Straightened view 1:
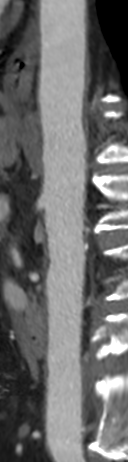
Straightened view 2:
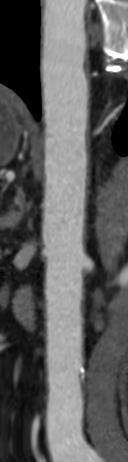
CT angiogram: the aorta straightened along its center line, two perpendicular views.
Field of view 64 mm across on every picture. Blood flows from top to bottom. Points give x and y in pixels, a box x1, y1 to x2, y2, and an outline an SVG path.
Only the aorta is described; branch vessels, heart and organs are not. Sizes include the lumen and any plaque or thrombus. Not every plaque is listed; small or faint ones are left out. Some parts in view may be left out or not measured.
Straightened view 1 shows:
Aorta from the descending thoracic part to the abdominal part x1=40 y1=0 x2=88 y2=461: no aneurysm, dissection or stenosis, greatest width here about 24 mm. Non-calcified plaque or thrombus: (x=48, y=263); outline M83 104L86 106V135L83 133L81 123Z; outline M85 72L88 74V89L87 99L83 101Z.
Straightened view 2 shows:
Aorta from the descending thoracic part to the abdominal part x1=40 y1=0 x2=90 y2=461: single lumen, without aneurysm or stenosis, greatest width here about 23 mm. Non-calcified plaque or thrombus: (x=44, y=133); (x=85, y=62). Wall calcification: (x=82, y=370).
IMPRESSION
No aneurysm, dissection or stenosis here. Atherosclerosis, with calcified plaque and non-calcified plaque or thrombus.